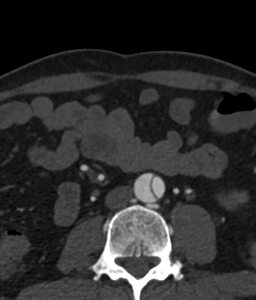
Transverse CT angiogram image through the abdomen.
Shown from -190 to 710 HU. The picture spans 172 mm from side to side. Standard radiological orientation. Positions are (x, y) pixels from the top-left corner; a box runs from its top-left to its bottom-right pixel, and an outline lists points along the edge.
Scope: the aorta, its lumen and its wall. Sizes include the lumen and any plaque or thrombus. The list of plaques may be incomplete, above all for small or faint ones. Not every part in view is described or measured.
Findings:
Abdominal aorta (134, 173)-(164, 203): dissection, diameter about 20 mm. True lumen: (157, 185), along the left wall. False lumen: outline (146, 173) (149, 173) (148, 190) (155, 200) (153, 203) (147, 203) (140, 200) (134, 192) (135, 181), along the right wall, near 370 HU.
IMPRESSION
Dissection of the abdominal aorta.